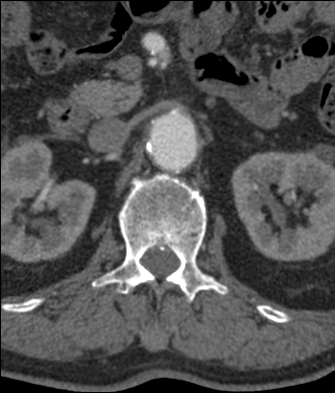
Transverse CT angiography image through the aorta.
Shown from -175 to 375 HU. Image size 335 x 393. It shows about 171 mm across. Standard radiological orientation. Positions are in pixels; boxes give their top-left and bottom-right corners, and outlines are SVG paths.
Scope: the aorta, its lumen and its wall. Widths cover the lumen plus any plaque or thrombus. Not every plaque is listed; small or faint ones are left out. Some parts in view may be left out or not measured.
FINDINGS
Aorta x1=145 y1=107 x2=195 y2=172: single lumen, without dissection or stenosis; this cut does not show the true width, short axis about 25 mm (oblique cut). Patent lumen: near 220 HU. Wall calcification: (x=148, y=145), on the right side.
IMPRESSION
No dissection or stenosis here. Atherosclerosis, with calcified plaque.